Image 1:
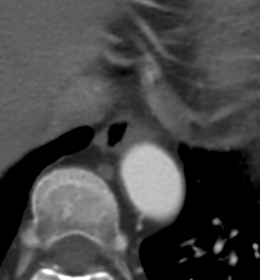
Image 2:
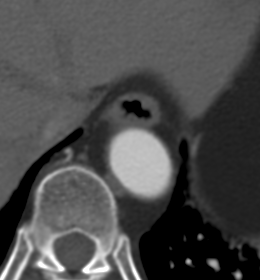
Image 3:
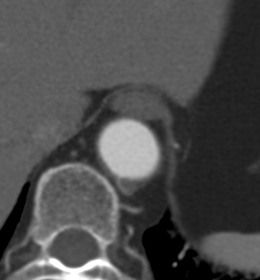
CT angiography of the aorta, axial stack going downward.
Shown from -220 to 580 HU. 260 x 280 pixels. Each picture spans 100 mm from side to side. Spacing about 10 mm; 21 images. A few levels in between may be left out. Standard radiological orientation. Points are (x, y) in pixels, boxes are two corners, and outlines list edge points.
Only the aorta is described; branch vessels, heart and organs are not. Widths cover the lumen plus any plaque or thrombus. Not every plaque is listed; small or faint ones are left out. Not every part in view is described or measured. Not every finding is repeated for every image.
Image 3. Descending aorta (98, 118)-(158, 187): single lumen, without aneurysm or stenosis, measuring 27 by 23 mm. Non-calcified plaque or thrombus: (128, 183), along the posterior wall.
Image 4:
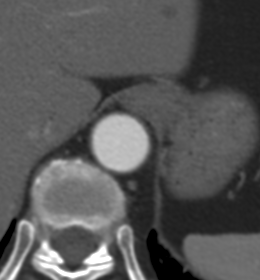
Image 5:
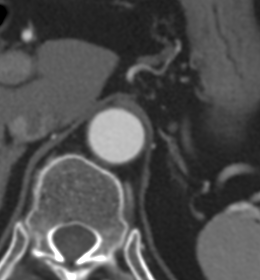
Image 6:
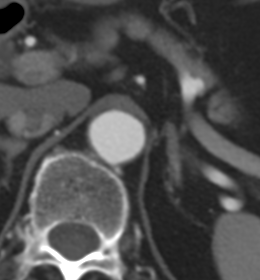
Image 6. Aorta (89, 109)-(144, 163): single lumen, without aneurysm or stenosis, about 21 mm across.
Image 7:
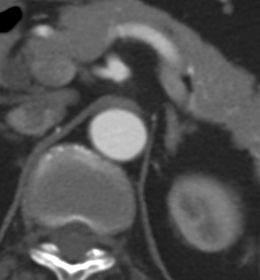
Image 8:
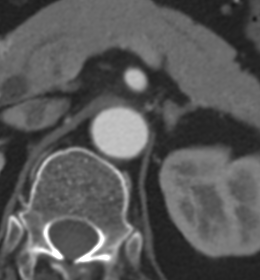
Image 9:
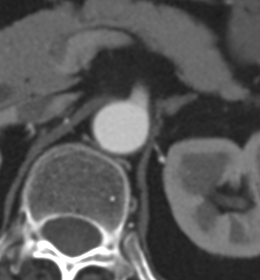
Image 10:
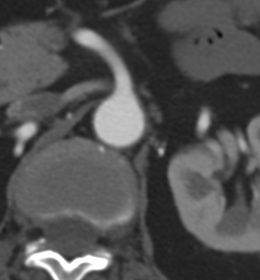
Image 7. Aorta (91, 108)-(146, 159): not aneurysmal, dissected or narrowed, diameter about 21 mm.
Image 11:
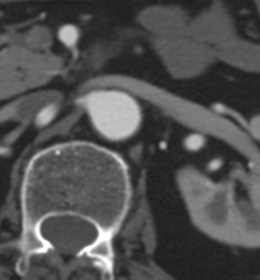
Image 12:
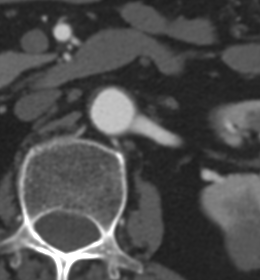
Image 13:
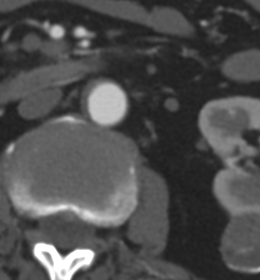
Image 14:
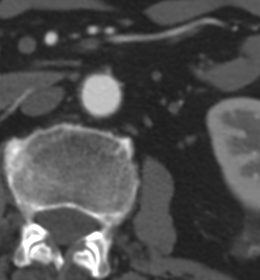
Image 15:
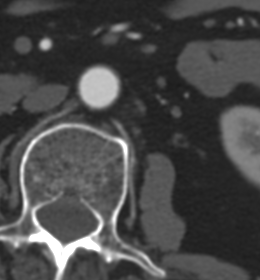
Image 13. Abdominal aorta (80, 76)-(126, 124): no aneurysm, dissection or stenosis, measuring 20 by 18 mm. Lumen: (107, 103). Non-calcified plaque or thrombus: (90, 85), along the right anterior wall.
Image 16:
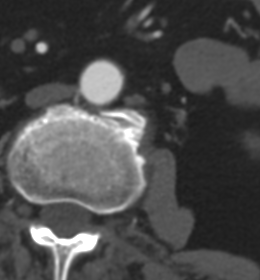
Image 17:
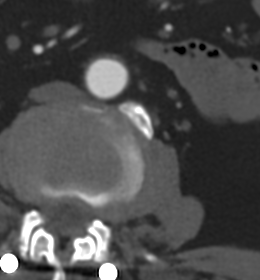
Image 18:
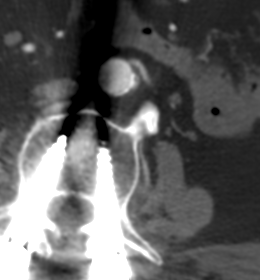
Image 18. Abdominal aorta (105, 61)-(135, 95): not aneurysmal, dissected or narrowed, measuring 14 by 12 mm.
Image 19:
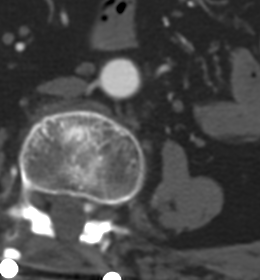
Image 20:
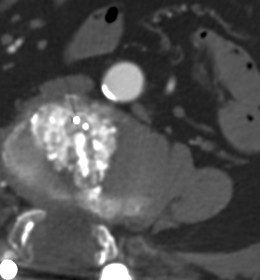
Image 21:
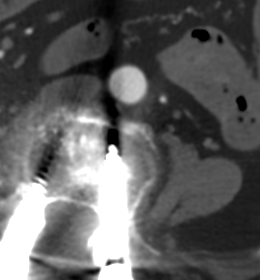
Image 20. Abdominal aorta (101, 62)-(142, 102): not aneurysmal, dissected or narrowed, about 16 mm across. Wall calcification: (108, 94), along the right posterior wall.
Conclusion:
No aneurysm, dissection or stenosis on these images. Atherosclerosis, with calcified plaque and non-calcified plaque or thrombus.